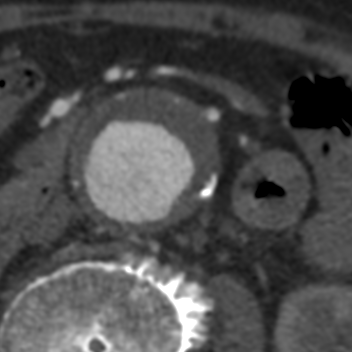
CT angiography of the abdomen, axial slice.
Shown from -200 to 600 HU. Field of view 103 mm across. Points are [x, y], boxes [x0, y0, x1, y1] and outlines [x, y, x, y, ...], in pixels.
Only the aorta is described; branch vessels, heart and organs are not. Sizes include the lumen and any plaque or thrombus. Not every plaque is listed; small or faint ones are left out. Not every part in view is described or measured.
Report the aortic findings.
Abdominal aorta outline [142, 86, 175, 90, 189, 97, 208, 116, 219, 148, 219, 195, 205, 209, 195, 209, 173, 225, 148, 234, 124, 234, 101, 225, 80, 204, 71, 181, 71, 157, 94, 113, 110, 97]: aneurysmal, about 43 mm across. Patent lumen: outline [111, 122, 159, 125, 185, 146, 193, 170, 187, 185, 161, 218, 145, 218, 138, 223, 119, 220, 108, 216, 92, 200, 85, 169, 94, 141]. Non-calcified plaque or thrombus: [169, 111], nearly circumferential, near 40 HU. Wall calcification: [207, 192], along the left posterior wall.